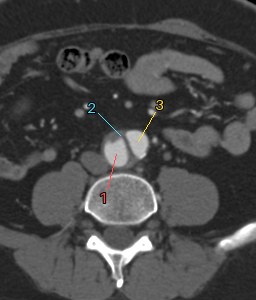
Transverse CT angiogram image through the abdomen.
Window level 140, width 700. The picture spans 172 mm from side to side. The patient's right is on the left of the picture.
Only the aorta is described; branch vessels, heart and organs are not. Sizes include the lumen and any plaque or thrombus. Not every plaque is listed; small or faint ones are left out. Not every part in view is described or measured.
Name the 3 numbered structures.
1. False lumen of the abdominal aorta.
2. Non-calcified plaque or thrombus in the abdominal aorta.
3. True lumen of the abdominal aorta.
Aneurysm with dissection of the abdominal aorta.